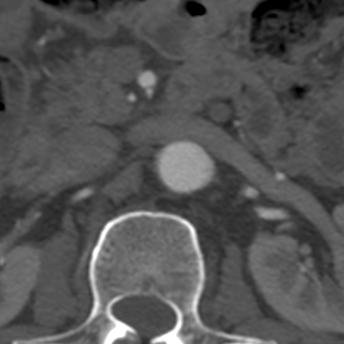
Transverse CT angiography image through the abdomen.
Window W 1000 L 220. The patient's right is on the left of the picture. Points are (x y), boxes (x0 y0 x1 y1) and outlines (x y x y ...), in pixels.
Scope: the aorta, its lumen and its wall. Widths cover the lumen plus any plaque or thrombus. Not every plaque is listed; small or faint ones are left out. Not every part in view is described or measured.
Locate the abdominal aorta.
(160 143 210 191).
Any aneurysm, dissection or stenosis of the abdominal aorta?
Single lumen, without aneurysm or stenosis.
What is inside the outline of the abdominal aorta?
Lumen: near 340 HU.